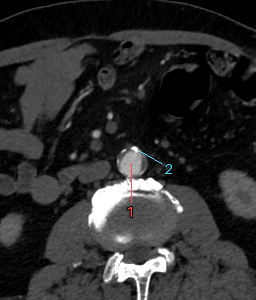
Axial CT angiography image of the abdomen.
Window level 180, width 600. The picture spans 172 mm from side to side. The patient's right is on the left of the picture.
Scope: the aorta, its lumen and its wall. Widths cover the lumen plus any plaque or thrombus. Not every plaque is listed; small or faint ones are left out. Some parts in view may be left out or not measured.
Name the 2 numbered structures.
1. Lumen of the abdominal aorta.
2. Calcified plaque in the abdominal aorta.
No aneurysm, dissection or stenosis here. Atherosclerosis, with aortic wall calcification.